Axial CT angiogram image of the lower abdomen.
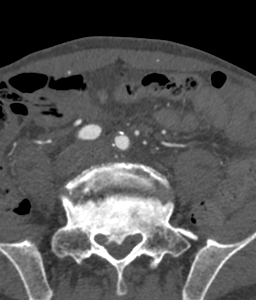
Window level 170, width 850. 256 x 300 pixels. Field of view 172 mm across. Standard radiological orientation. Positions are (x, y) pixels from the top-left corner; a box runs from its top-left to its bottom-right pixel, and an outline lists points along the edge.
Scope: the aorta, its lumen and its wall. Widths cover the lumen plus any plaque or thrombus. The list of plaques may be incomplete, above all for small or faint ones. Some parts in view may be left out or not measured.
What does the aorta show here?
Right iliac artery (98, 131): no dissection or stenosis seen.
Left iliac artery (117, 137): no dissection or stenosis seen.